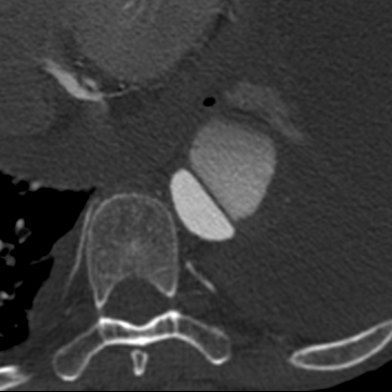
CT angiography of the chest, axial slice.
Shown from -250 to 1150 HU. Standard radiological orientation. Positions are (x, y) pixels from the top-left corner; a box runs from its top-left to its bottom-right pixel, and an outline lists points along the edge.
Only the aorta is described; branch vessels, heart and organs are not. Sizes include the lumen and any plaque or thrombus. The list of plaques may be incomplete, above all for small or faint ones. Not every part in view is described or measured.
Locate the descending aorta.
(169, 116)-(290, 240).
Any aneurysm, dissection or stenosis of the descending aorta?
Dissection.
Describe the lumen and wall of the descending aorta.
True lumen: outline (180, 168) (187, 170) (216, 203) (225, 221) (234, 229) (231, 238) (209, 240) (193, 233) (182, 222) (175, 210) (175, 194) (169, 186) (171, 175), along the right posterior wall, about 720 HU. False lumen: outline (218, 123) (256, 134) (260, 139) (269, 139) (274, 152) (274, 173) (265, 186) (261, 202) (250, 215) (238, 220) (226, 213) (191, 166) (189, 158) (191, 149) (197, 147) (197, 135), near 390 HU. Non-calcified wall material: (186, 162), on the right anterior side; (275, 197), on the left side.